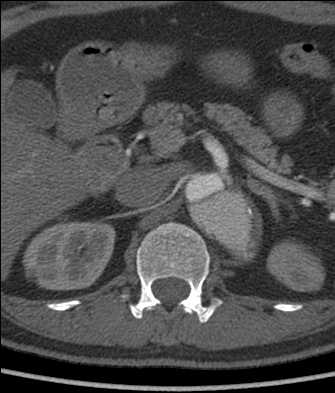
Transverse CT angiogram image through the abdomen.
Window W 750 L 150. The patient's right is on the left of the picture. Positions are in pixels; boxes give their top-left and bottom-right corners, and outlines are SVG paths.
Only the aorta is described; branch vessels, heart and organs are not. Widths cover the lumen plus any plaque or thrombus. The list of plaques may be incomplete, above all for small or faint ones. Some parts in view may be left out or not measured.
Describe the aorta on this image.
Abdominal aorta: outline M216 164H226V172L231 181L228 187L234 193H240L253 211L248 235L256 253L248 260H244L215 235L208 233L191 216L190 203L185 193L187 182L192 174L213 172Z
- finding: dissection
- true lumen: outline M216 164H226V173L230 177V183L228 184V181L223 178V189L212 193L208 198L206 197L203 201L191 206L185 193L190 176L198 173H218L220 168Z, about 280 HU
- false lumen: outline M221 190L240 193L249 206L251 228L245 252L227 247L212 232L208 233L201 227L198 219L195 221V217L191 216L190 207L210 199Z, near 180 HU